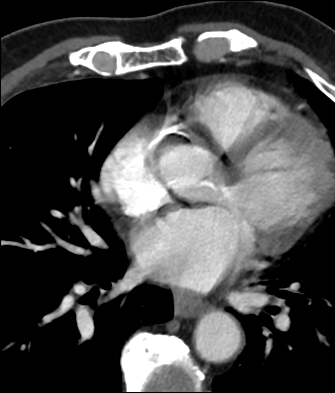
Transverse CT angiography image through the chest.
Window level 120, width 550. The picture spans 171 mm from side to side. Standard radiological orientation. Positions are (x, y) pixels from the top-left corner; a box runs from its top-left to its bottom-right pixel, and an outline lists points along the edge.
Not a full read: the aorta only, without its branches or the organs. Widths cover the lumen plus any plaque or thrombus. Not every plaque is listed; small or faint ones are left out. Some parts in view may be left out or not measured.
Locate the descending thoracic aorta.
Outline (213, 310) (222, 310) (232, 314) (239, 321) (243, 331) (243, 341) (239, 350) (232, 357) (222, 361) (202, 358) (193, 341) (195, 324) (204, 314).
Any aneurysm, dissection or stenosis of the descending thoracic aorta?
Not aneurysmal, dissected or narrowed.
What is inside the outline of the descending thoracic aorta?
Lumen: outline (214, 313) (229, 318) (237, 331) (235, 333) (237, 334) (235, 349) (227, 357) (217, 359) (213, 359) (211, 355) (203, 355) (197, 342) (200, 323). Non-calcified plaque or thrombus: outline (221, 310) (232, 314) (239, 321) (243, 331) (243, 341) (234, 355) (232, 352) (237, 346) (238, 331) (232, 320) (224, 313) (221, 314), on the left side, near 100 HU.
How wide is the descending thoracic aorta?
Measuring 27 by 26 mm.